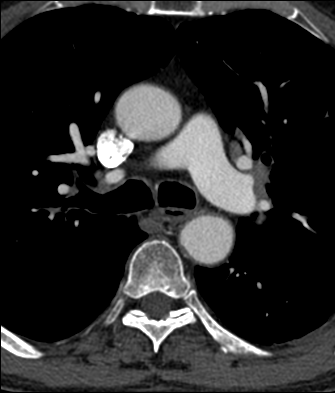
Axial CT angiogram image of the chest.
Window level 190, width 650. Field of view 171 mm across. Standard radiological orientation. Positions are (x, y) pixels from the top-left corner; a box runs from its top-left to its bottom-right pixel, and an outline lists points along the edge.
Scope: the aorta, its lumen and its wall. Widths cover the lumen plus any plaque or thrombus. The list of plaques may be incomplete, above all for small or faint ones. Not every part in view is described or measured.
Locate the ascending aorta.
(117, 86)-(180, 138).
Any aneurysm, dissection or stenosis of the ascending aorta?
Single lumen, without aneurysm or stenosis.
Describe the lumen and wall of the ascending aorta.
Patent lumen: near 300 HU.
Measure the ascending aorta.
33 x 27 mm.
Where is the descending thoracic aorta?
(181, 214)-(233, 266).
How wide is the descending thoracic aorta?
About 27 mm across.
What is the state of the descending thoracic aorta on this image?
No aneurysm, dissection or stenosis.
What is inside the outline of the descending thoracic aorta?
Patent lumen: near 300 HU.